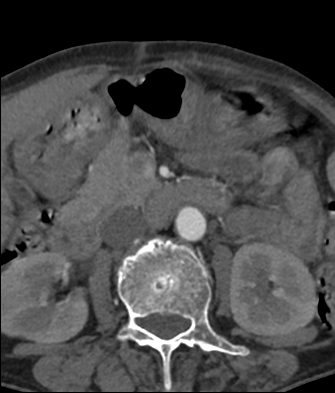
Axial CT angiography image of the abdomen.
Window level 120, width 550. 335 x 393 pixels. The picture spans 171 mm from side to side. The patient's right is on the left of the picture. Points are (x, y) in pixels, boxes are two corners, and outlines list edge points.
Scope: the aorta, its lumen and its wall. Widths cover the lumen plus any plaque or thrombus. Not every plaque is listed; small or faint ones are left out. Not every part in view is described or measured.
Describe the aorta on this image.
Abdominal aorta: outline (185, 208) (193, 208) (203, 219) (203, 231) (194, 239) (183, 236) (178, 229) (177, 219)
- finding: not aneurysmal, dissected or narrowed
- size: 16 x 14 mm